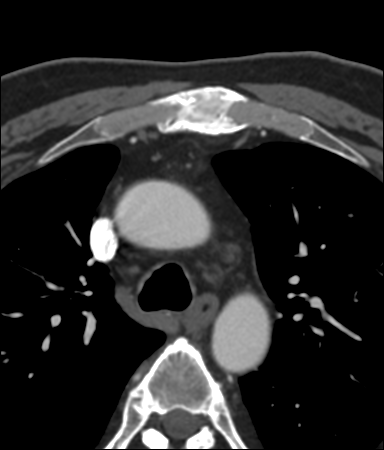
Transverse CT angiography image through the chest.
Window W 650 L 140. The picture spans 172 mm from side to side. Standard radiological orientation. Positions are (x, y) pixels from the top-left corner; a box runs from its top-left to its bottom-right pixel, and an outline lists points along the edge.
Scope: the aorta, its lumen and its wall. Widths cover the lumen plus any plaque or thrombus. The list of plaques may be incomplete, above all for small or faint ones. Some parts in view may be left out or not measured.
Aorta:
Ascending aorta (119, 183)-(204, 245): unremarkable, short axis about 28 mm (oblique cut). Lumen: near 250 HU.
Descending aorta (215, 299)-(264, 368): unremarkable, short axis about 22 mm (oblique cut).
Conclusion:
Normal aorta here.